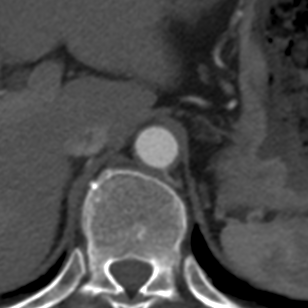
Transverse CT angiography image through the aorta.
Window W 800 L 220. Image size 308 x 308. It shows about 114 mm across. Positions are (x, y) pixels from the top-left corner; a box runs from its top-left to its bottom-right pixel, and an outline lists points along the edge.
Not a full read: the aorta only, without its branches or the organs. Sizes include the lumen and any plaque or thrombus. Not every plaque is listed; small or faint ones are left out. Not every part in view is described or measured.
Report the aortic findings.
Aorta (136, 128)-(177, 165): no aneurysm, dissection or stenosis, about 15 mm across. Contrast-filled lumen: near 340 HU.